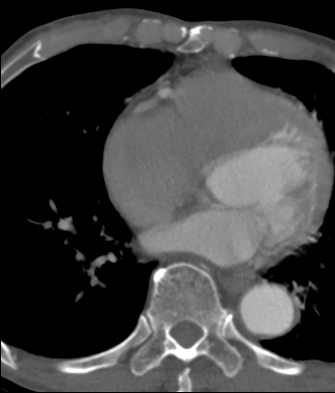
Axial CT angiography image of the chest.
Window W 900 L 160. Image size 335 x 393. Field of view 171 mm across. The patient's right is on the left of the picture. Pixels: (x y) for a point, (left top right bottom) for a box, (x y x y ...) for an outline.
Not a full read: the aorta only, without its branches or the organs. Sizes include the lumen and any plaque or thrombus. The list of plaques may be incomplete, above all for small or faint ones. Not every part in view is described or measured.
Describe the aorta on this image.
Descending thoracic aorta outline (261 284 272 284 282 288 292 301 291 324 282 333 254 333 242 320 240 312 242 298 254 286): not aneurysmal, dissected or narrowed, measuring 28 by 26 mm.